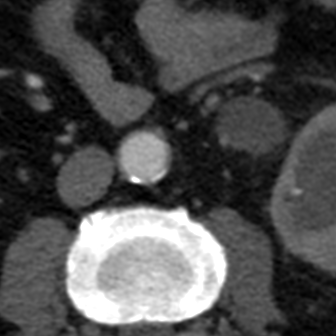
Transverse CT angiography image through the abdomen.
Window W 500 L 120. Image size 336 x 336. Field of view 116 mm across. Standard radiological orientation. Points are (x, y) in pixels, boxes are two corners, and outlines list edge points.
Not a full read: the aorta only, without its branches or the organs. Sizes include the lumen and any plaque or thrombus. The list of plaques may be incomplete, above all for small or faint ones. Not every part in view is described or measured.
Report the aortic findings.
Abdominal aorta: (122, 134)-(171, 181)
- finding: single lumen, without aneurysm or stenosis
- size: measuring 18 by 17 mm
- contrast-filled lumen: outline (139, 134) (151, 134) (164, 145) (163, 168) (149, 177) (127, 173) (122, 166) (122, 147) (128, 139)
- calcified plaque: (135, 179), along the posterior wall